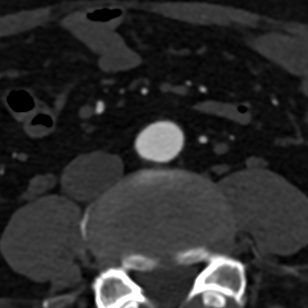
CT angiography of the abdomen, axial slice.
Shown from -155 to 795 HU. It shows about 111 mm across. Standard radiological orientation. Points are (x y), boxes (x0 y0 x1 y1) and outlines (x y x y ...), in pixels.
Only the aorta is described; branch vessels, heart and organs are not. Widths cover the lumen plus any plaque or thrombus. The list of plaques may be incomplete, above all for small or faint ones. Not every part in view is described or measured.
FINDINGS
Abdominal aorta (138 123 182 159): no aneurysm, dissection or stenosis, 17 x 13 mm.
Impression:
No aneurysm, dissection or stenosis here.